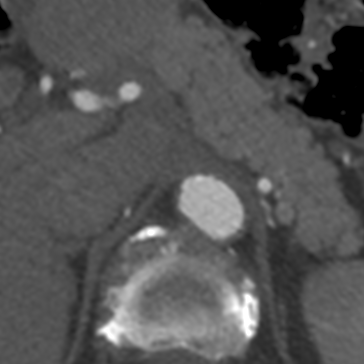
Axial CT angiogram image of the aorta.
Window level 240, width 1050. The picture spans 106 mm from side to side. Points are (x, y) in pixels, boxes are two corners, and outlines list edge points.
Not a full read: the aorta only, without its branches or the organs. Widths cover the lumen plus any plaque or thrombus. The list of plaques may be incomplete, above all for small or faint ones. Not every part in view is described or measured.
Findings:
Aorta (179, 172)-(242, 240): no aneurysm, dissection or stenosis, short axis about 15 mm (oblique cut).
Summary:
No aneurysm, dissection or stenosis here.